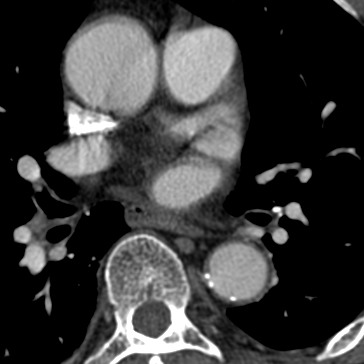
Axial CT angiography image of the chest.
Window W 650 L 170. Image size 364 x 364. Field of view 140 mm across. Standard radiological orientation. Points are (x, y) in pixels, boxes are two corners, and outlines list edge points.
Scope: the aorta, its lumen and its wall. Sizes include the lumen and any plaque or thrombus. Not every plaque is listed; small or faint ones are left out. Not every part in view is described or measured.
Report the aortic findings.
Proximal ascending aorta: (66, 20)-(156, 111)
- finding: borderline in width, below aneurysm size; no dissection or stenosis
- size: measuring 36 by 35 mm
- patent lumen: about 270 HU
Descending aorta: (205, 243)-(266, 300)
- finding: single lumen, without aneurysm or stenosis
- size: 23 x 22 mm
- calcified plaque: (207, 276), on the right side; (233, 298), on the posterior side